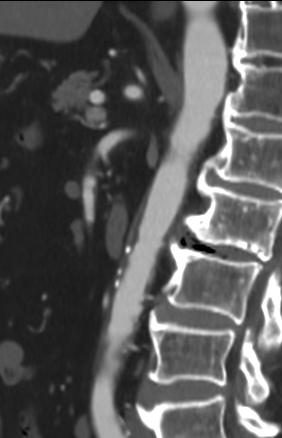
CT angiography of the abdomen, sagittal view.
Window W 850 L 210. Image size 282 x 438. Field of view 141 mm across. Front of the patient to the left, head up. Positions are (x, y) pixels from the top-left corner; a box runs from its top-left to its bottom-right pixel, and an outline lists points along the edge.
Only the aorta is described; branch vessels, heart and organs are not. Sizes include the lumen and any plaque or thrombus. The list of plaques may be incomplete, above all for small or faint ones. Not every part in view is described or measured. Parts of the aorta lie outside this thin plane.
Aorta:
Aorta from the descending thoracic part to the abdominal part outline (182, 1) (218, 1) (211, 11) (226, 48) (224, 97) (193, 156) (183, 198) (157, 253) (140, 324) (112, 383) (113, 397) (91, 397) (93, 357) (113, 303) (114, 273) (169, 152) (182, 107) (189, 21): single lumen, without aneurysm or stenosis, up to about 22 mm wide on this picture. Non-calcified plaque or thrombus: outline (103, 330) (106, 331) (103, 366) (101, 371) (93, 377) (93, 357) (98, 351); outline (121, 349) (126, 356) (125, 366) (119, 378) (115, 379) (114, 374) (120, 366) (117, 353); outline (141, 209) (143, 213) (137, 228) (137, 239) (132, 246) (128, 243) (129, 235) (134, 229) (134, 223). Wall calcification: (117, 283); (128, 249).
Left iliac artery outline (91, 398) (113, 398) (113, 408) (121, 422) (120, 426) (113, 426) (97, 436) (91, 413): not aneurysmal, dissected or narrowed.
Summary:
No aneurysm, dissection or stenosis here. Atherosclerosis, with calcified and non-calcified wall material.